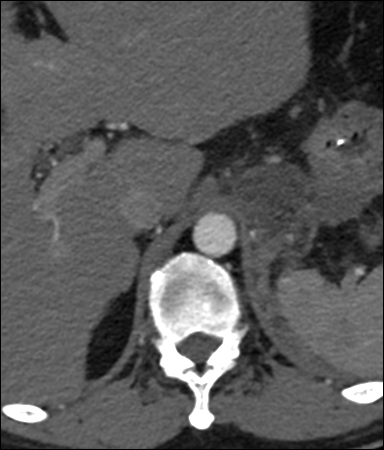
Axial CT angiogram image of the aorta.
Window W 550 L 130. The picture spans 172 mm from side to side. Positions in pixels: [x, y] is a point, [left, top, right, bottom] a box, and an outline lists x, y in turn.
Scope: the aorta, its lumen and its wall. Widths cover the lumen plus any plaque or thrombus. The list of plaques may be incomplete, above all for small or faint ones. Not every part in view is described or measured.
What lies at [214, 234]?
Lumen of the aorta.
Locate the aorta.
[195, 215, 234, 254].
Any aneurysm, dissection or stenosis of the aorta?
Normal.
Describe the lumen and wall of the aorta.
Lumen: about 230 HU.
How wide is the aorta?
About 18 mm across.